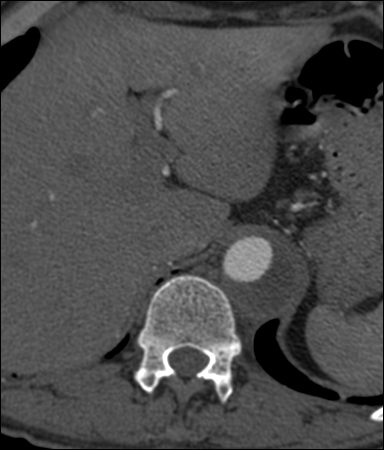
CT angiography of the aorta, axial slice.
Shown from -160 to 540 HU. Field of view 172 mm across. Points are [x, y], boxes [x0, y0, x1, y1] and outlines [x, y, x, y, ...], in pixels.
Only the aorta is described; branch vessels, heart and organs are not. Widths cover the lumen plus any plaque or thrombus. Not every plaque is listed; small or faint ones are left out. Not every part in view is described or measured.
FINDINGS
Aorta [225, 239, 300, 315]: dissection, about 35 mm across. True lumen: outline [244, 239, 263, 239, 269, 246, 269, 261, 257, 278, 234, 278, 225, 270, 228, 251, 239, 240], along the right anterior wall. Non-calcified wall material: [274, 290], on the left posterior side, near 20 HU.
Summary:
Dissection of the aorta.